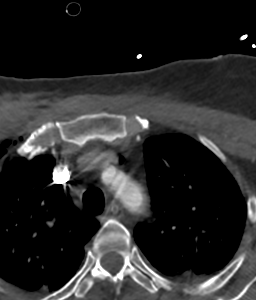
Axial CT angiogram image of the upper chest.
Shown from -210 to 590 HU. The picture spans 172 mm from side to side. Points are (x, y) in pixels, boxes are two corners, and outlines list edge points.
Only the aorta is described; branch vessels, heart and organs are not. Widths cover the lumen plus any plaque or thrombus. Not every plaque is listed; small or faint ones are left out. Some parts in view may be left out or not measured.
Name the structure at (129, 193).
Patent lumen of the aortic arch.
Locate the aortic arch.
Outline (109, 167) (113, 167) (117, 172) (121, 172) (139, 189) (141, 204) (136, 209) (131, 209) (127, 206) (116, 195) (116, 191) (111, 185) (103, 180) (102, 173).
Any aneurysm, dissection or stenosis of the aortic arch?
Normal.
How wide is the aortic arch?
Cut off-center by this plane.
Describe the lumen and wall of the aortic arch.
Patent lumen: about 360 HU.